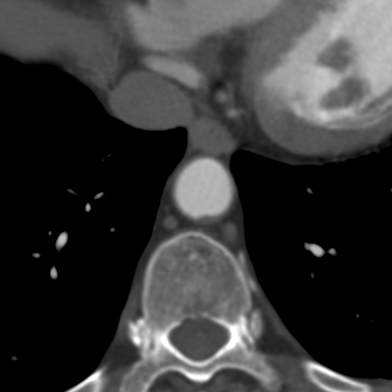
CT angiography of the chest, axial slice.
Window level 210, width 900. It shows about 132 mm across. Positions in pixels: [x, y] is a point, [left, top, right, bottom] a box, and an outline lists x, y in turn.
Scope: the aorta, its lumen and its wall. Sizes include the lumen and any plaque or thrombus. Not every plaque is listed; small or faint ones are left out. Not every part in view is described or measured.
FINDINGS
Descending aorta outline [195, 159, 214, 159, 230, 181, 230, 201, 226, 209, 212, 219, 195, 219, 187, 215, 175, 199, 177, 177]: not aneurysmal, dissected or narrowed, about 20 mm across.
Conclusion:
No aneurysm, dissection or stenosis here.